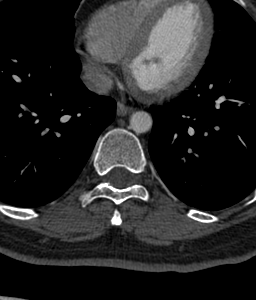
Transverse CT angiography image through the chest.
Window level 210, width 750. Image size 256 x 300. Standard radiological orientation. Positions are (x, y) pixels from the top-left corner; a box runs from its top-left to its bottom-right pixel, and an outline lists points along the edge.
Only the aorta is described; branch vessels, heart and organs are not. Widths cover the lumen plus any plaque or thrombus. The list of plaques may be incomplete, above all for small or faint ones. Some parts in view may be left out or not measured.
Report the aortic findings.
Descending aorta (130, 112)-(151, 132): not aneurysmal, dissected or narrowed.